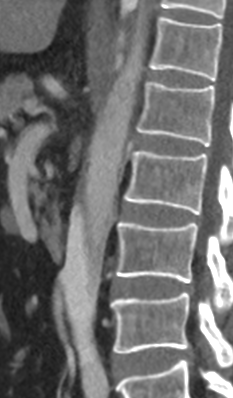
Sagittal CT angiogram reformat of the abdominal aorta.
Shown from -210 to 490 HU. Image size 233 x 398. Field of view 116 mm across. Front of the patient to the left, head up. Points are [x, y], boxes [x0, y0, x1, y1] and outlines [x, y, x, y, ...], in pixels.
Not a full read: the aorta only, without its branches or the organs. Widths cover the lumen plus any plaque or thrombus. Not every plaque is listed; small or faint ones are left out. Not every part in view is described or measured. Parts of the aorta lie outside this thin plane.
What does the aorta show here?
Aorta from the descending thoracic part to the abdominal part: outline [122, 0, 153, 0, 136, 8, 153, 10, 153, 22, 141, 42, 140, 77, 132, 92, 125, 137, 132, 147, 100, 252, 91, 343, 77, 343, 61, 273, 80, 168, 115, 90, 111, 77, 123, 71, 115, 65, 118, 54, 134, 44, 119, 40]
- finding: part of a dissection that this cut does not show well
- size: only partly in this plane
- true lumen: outline [138, 31, 143, 34, 139, 76, 131, 93, 131, 113, 121, 149, 121, 166, 115, 175, 111, 215, 104, 221, 105, 229, 94, 254, 86, 198, 86, 175, 92, 165, 89, 159, 91, 147, 116, 82, 128, 64], near 200 HU
- false lumen: outline [76, 205, 82, 215, 84, 226, 82, 233, 85, 235, 83, 241, 87, 246, 90, 264, 89, 306, 91, 310, 89, 313, 91, 316, 88, 343, 75, 341, 73, 324, 69, 318, 62, 289, 61, 273, 66, 261, 70, 217]; outline [123, 0, 136, 0, 135, 6, 123, 13, 122, 7, 125, 4]
- non-calcified wall material: outline [88, 161, 90, 165, 85, 175, 87, 180, 86, 206, 80, 207, 73, 203, 73, 198, 78, 191, 78, 182, 83, 177, 81, 168]; outline [132, 10, 152, 10, 153, 22, 149, 33, 144, 35, 140, 22, 143, 16, 139, 15, 134, 40, 125, 41, 121, 19]